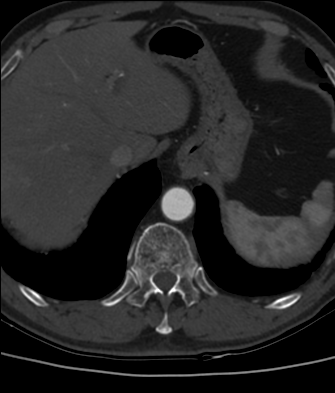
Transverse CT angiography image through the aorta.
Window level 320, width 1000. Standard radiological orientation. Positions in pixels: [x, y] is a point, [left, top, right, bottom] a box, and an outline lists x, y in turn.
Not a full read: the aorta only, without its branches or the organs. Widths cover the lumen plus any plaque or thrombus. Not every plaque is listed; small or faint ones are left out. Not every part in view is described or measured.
FINDINGS
Aorta [162, 189, 192, 219]: not aneurysmal, dissected or narrowed.
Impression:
No aneurysm, dissection or stenosis here.